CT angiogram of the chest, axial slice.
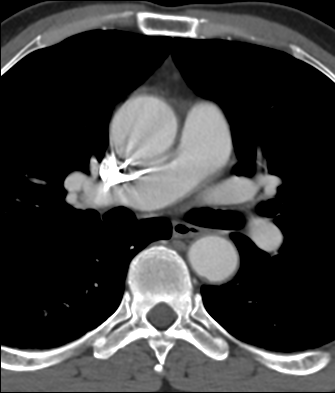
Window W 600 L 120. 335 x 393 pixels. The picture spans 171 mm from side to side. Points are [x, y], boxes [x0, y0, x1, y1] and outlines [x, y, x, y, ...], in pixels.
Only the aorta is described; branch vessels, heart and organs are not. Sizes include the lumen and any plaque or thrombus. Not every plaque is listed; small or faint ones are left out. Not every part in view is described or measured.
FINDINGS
Ascending aorta [110, 94, 177, 161]: not aneurysmal, dissected or narrowed, about 34 mm across.
Descending thoracic aorta [189, 234, 236, 281]: single lumen, without aneurysm or stenosis, measuring 25 by 23 mm. Lumen: about 240 HU.
IMPRESSION
No aneurysm, dissection or stenosis here.